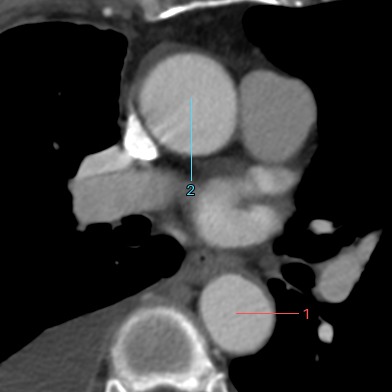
Transverse CT angiogram image through the chest.
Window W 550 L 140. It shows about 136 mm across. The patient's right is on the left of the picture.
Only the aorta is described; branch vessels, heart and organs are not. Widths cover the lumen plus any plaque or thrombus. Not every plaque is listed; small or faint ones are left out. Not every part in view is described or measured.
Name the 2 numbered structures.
1. Lumen of the descending aorta.
2. Lumen of the ascending aorta.
Borderline calibre of the ascending aorta.